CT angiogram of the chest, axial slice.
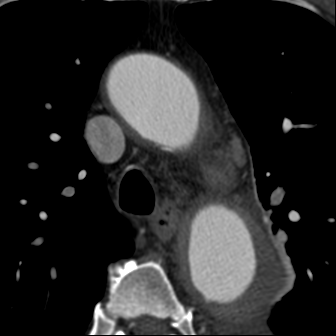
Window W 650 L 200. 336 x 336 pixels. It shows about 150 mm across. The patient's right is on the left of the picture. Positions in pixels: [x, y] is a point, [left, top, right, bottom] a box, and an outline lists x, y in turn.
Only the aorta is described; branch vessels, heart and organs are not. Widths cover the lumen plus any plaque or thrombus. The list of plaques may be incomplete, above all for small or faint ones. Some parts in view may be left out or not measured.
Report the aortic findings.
Ascending aorta: [102, 54, 207, 156]
- finding: dissection, with two lumens
- size: about 39 mm wide, cut at a slant
- true lumen: outline [136, 54, 162, 58, 177, 67, 191, 81, 197, 95, 198, 114, 197, 128, 187, 145, 167, 149, 163, 144, 143, 137, 112, 103, 108, 93, 109, 74, 120, 60], near 310 HU
- false lumen: outline [114, 58, 118, 58, 118, 61, 108, 74, 108, 97, 114, 108, 142, 137, 139, 143, 132, 141, 123, 132, 102, 98, 102, 76], along the right wall; [150, 144], on the posterior side; outline [180, 66, 185, 67, 185, 71, 194, 76, 207, 103, 206, 141, 197, 149, 185, 153, 181, 153, 181, 147, 186, 147, 193, 140, 198, 128, 199, 102, 192, 81], along the left wall
Descending thoracic aorta: [177, 196, 278, 317]
- finding: dissected, with a true and a false lumen
- size: short axis about 43 mm (oblique cut)
- true lumen: [221, 256], near 310 HU
- false lumen: [262, 286], around most of the circumference, about 50 HU